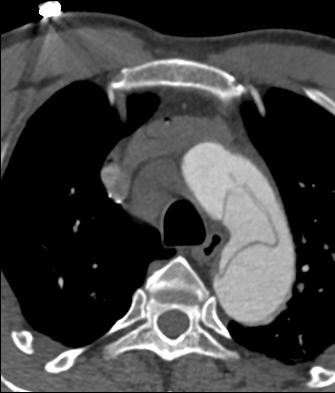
Axial CT angiogram image of the upper chest.
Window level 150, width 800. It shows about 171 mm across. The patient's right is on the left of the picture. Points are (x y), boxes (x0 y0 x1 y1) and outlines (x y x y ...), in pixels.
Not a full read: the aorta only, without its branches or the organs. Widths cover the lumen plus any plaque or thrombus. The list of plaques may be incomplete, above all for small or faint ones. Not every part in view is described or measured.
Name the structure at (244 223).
True lumen of the aortic arch.
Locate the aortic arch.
Outline (205 141 215 141 249 160 268 181 285 218 292 246 294 275 289 296 266 323 245 323 229 316 216 297 214 279 219 270 221 252 231 238 231 232 220 220 208 214 182 174 183 156 194 145).
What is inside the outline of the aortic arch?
True lumen: outline (232 179 239 184 254 211 270 216 282 245 277 258 259 258 252 249 240 257 221 259 221 252 231 238 231 232 224 224 225 207 221 199 225 190 234 187). False lumen: (250 289), near 310 HU.
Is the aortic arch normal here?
Dissection.
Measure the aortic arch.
Seen along its length, about 38 mm in width.